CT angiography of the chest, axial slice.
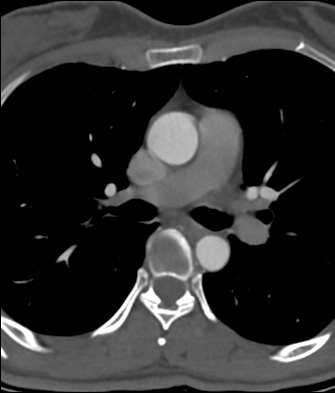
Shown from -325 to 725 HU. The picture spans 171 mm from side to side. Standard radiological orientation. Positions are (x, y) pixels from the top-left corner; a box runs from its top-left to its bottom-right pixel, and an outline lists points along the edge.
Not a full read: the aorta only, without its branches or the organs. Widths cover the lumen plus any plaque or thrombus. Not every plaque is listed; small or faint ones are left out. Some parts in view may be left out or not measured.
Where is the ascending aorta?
Outline (172, 113) (184, 114) (189, 119) (197, 136) (192, 154) (181, 163) (172, 163) (163, 159) (156, 154) (149, 143) (149, 135) (155, 123) (164, 115).
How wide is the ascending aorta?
26 x 24 mm.
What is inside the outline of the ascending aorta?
Contrast-filled lumen: near 420 HU.
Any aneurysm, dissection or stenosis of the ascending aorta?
Unremarkable.
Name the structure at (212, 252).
Contrast-filled lumen of the descending thoracic aorta.
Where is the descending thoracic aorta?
Outline (206, 237) (219, 238) (226, 245) (227, 256) (217, 268) (208, 268) (199, 260) (198, 244).
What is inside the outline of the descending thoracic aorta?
Contrast-filled lumen: near 420 HU.
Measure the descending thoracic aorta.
17 x 15 mm.
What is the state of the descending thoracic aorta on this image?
Normal.